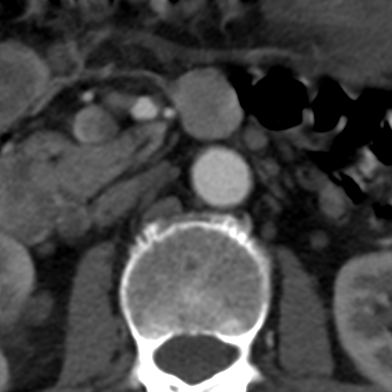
Axial CT angiography image of the abdomen.
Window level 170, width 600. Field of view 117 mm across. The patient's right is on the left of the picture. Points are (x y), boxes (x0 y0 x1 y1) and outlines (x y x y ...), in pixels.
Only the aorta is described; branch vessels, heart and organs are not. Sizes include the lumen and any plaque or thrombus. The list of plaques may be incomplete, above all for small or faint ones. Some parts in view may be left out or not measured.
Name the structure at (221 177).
Lumen of the abdominal aorta.
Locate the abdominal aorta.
(194 150 247 205).
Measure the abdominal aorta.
Measuring 17 by 16 mm.
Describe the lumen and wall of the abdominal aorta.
Lumen: about 260 HU.
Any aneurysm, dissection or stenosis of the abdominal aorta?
No aneurysm, dissection or stenosis.